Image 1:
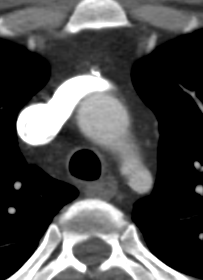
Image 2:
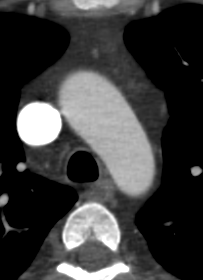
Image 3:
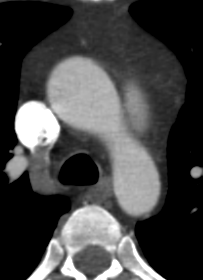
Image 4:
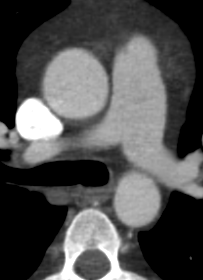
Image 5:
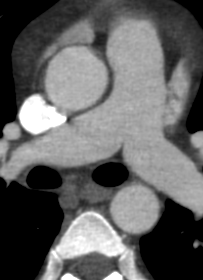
Axial CT series of the aorta from top to bottom.
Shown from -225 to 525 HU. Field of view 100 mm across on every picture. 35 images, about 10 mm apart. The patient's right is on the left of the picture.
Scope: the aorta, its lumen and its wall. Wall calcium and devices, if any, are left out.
Images 1 to 5: ascending aorta, aortic arch and descending aorta.
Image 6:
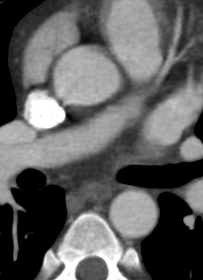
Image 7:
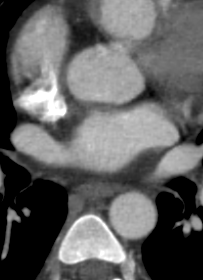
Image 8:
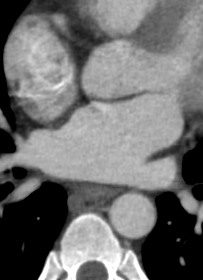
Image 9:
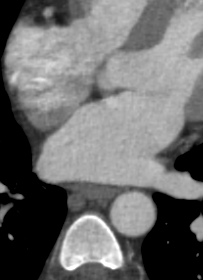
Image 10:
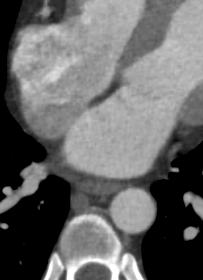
Images 6 to 10: ascending aorta and descending aorta.
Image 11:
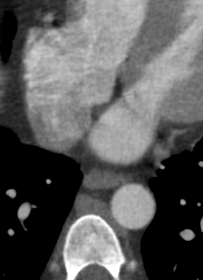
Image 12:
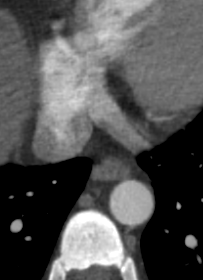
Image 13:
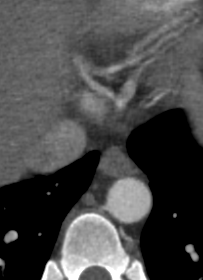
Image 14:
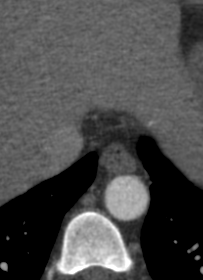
Images 11 to 14: descending aorta.
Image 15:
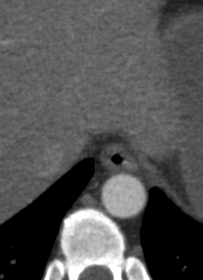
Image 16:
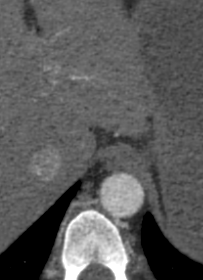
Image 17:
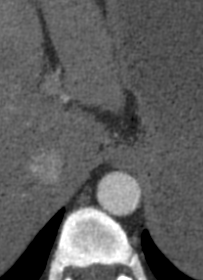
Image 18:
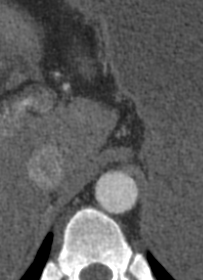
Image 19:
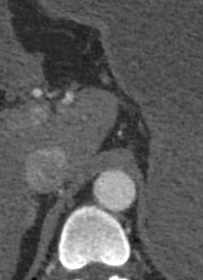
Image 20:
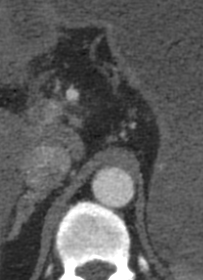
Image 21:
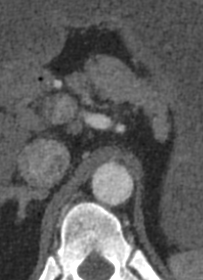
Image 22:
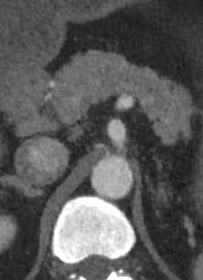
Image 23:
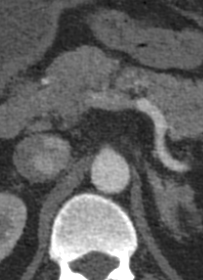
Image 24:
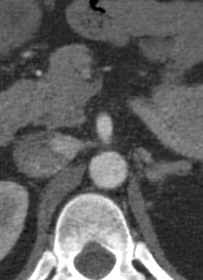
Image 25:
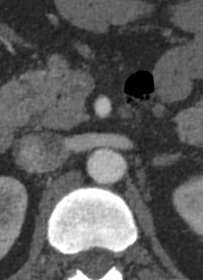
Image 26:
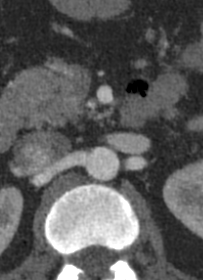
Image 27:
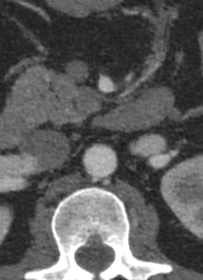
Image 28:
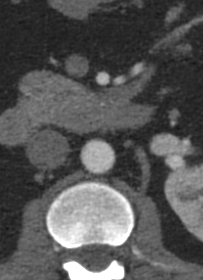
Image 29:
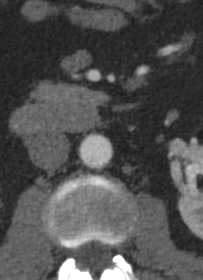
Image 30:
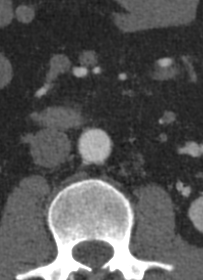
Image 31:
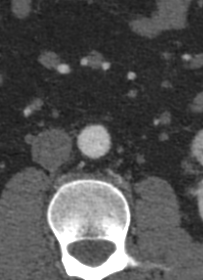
Images 28 to 31: abdominal aorta.
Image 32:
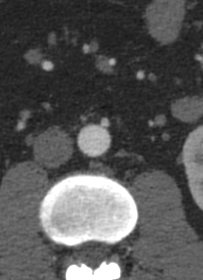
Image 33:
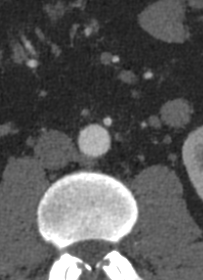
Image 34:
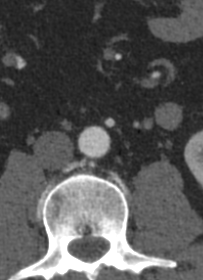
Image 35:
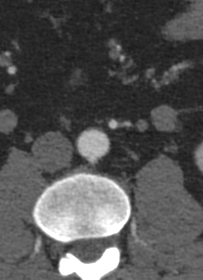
Images 32 to 35: abdominal aorta and aortic bifurcation.
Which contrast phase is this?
Arterial phase. Attenuation in the aorta is near 290 HU.
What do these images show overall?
Normal aorta of an adult under 30.